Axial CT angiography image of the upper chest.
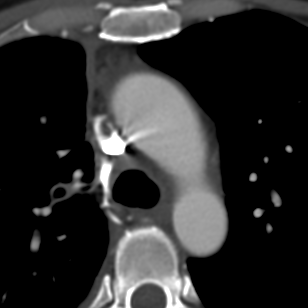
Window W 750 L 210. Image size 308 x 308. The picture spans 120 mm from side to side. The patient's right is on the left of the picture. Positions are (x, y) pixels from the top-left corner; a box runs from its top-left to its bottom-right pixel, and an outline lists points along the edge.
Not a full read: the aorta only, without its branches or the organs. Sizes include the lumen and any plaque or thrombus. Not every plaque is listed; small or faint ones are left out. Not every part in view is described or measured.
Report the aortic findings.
[{"segment": "aortic arch", "location": "outline (135, 75) (153, 75) (168, 82) (187, 102) (196, 120) (199, 141) (203, 144) (201, 179) (223, 209) (222, 239) (206, 253) (191, 251) (179, 239) (174, 227) (174, 206) (181, 196) (181, 180) (156, 158) (136, 146) (116, 120) (112, 96) (125, 78)", "finding": "normal", "size": "cut lengthwise, about 26 mm wide"}]